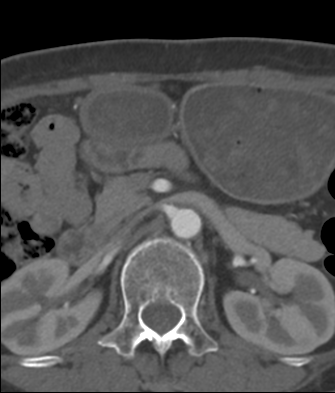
Transverse CT angiogram image through the abdomen.
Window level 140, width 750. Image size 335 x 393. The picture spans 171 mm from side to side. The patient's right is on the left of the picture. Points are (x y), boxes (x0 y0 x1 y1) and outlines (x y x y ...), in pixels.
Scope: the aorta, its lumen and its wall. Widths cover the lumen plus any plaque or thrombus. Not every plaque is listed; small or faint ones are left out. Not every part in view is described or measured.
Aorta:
Abdominal aorta (173 210 199 236): no aneurysm, dissection or stenosis, measuring 14 by 14 mm.
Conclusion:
No aneurysm, dissection or stenosis here.